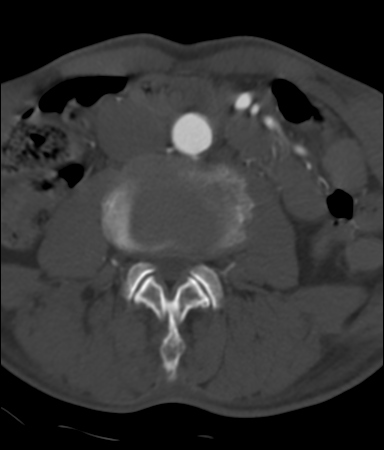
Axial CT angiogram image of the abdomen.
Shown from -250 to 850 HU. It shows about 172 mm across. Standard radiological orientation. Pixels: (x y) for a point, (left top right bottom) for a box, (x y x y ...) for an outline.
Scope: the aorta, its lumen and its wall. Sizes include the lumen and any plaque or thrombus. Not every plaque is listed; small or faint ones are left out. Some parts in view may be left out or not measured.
FINDINGS
Abdominal aorta outline (185 114 202 116 212 132 210 145 197 155 189 155 178 150 173 142 174 123): no aneurysm, dissection or stenosis, diameter about 18 mm.
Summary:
No aneurysm, dissection or stenosis here.